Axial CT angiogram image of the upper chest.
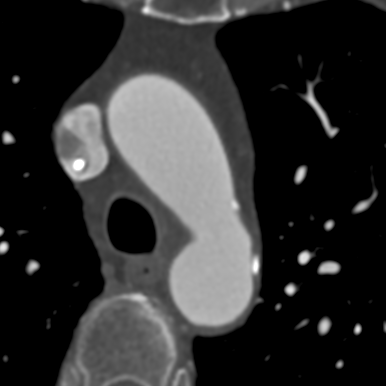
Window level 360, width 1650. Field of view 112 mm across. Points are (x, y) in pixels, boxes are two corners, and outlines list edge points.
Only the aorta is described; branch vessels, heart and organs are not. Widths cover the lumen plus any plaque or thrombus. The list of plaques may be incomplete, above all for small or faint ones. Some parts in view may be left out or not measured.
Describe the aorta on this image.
Aortic arch outline (140, 73) (173, 78) (207, 110) (230, 165) (233, 187) (239, 195) (239, 216) (258, 251) (260, 269) (253, 278) (249, 306) (239, 318) (221, 327) (193, 325) (176, 308) (169, 294) (167, 273) (171, 260) (190, 239) (190, 232) (123, 161) (109, 136) (107, 101) (123, 80): no aneurysm, dissection or stenosis, cut lengthwise, about 28 mm wide. Calcified plaque: (234, 205); (255, 267).